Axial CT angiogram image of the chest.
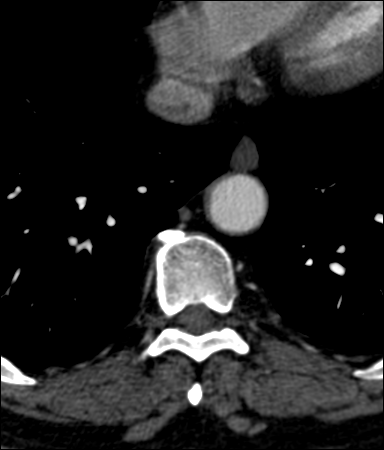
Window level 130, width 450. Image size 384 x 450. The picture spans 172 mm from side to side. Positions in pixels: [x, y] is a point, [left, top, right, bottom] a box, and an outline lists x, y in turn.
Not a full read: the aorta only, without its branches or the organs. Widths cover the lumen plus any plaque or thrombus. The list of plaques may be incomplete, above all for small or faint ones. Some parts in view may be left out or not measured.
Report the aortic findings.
Descending thoracic aorta [210, 176, 264, 230]: single lumen, without aneurysm or stenosis, measuring 26 by 24 mm. Lumen: near 210 HU.